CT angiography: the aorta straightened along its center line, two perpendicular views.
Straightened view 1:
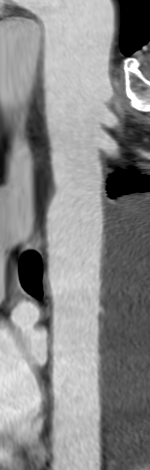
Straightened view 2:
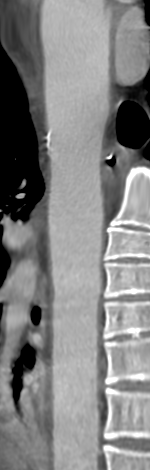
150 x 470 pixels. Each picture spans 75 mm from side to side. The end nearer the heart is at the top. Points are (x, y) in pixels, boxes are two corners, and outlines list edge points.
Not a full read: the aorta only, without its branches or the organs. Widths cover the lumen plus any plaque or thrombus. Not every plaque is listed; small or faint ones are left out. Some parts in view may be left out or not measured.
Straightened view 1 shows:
Aorta from the ascending part to the descending thoracic part: outline (30, 0) (110, 0) (112, 4) (113, 33) (107, 71) (113, 93) (103, 114) (98, 152) (102, 165) (97, 312) (99, 469) (53, 468) (54, 303) (49, 283) (47, 213) (56, 190) (45, 101) (43, 25) (26, 2)
- finding: no dissection or stenosis seen; the true width is hard to judge on this cut
- size: greatest width here about 34 mm
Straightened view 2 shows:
Aorta from the ascending part to the descending thoracic part: outline (43, 0) (104, 0) (111, 13) (108, 107) (101, 130) (98, 163) (102, 224) (98, 265) (101, 284) (96, 305) (96, 469) (54, 468) (54, 285) (48, 223) (52, 164) (45, 147) (48, 121) (41, 26)
- finding: single lumen, without dissection or stenosis; this cut does not show the true width
- size: up to about 34 mm wide on this picture
- wall calcification: (48, 137)
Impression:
No dissection or stenosis here. Atherosclerosis, with calcified plaque.